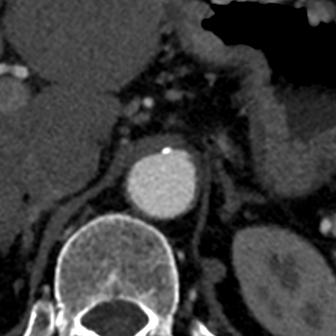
Axial CT angiogram image of the aorta.
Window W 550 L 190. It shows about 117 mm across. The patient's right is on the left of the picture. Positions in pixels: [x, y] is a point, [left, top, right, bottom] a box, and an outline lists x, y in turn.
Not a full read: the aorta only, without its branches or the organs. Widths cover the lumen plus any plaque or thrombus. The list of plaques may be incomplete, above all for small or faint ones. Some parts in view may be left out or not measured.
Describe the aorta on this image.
[{"segment": "aorta", "location": "[128, 153, 203, 216]", "finding": "not aneurysmal, dissected or narrowed", "size": "about 24 mm across", "non-calcified plaque or thrombus": "outline [195, 174, 200, 174, 203, 179, 203, 192, 201, 198, 191, 204], on the left side, near 50 HU"}]